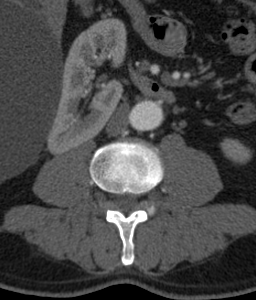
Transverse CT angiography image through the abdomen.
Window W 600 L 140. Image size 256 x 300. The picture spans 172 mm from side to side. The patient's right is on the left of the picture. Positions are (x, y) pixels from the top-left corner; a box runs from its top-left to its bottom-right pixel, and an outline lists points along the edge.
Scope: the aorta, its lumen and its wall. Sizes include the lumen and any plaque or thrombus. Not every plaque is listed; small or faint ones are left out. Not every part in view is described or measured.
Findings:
Abdominal aorta (130, 101)-(161, 129): single lumen, without aneurysm or stenosis, short axis about 19 mm (oblique cut).
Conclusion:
No aneurysm, dissection or stenosis here.